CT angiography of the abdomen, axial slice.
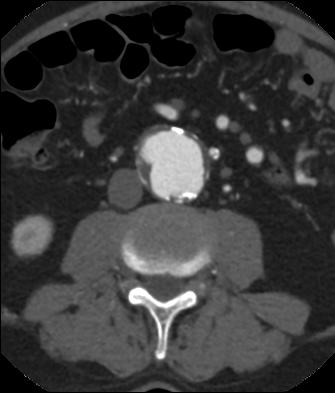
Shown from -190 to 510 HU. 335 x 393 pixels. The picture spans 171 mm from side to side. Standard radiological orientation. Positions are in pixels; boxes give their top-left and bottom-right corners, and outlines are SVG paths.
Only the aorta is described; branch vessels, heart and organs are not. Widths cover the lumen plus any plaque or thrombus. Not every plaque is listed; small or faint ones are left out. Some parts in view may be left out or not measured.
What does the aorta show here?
Abdominal aorta: x1=135 y1=123 x2=210 y2=202
- finding: aneurysm
- size: about 40 mm across
- patent lumen: (x=177, y=164)
- non-calcified wall material: outline M153 126L155 128L158 126L161 130L144 139L139 153L144 161L151 165V178L146 180L136 164L135 149L144 132Z, on the right side; (x=189, y=133), on the left anterior side; outline M198 139L201 140L210 161L209 174L204 171L202 152L196 142Z, on the left side
- wall calcification: (x=179, y=130), on the anterior side; (x=189, y=195), on the left posterior side